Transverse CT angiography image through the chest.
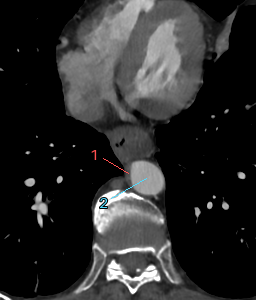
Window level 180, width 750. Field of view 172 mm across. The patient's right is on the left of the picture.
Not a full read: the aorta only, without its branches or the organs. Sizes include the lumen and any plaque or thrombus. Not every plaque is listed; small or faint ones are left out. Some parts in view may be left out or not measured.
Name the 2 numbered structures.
1. Non-calcified plaque or thrombus in the descending thoracic aorta.
2. Lumen of the descending thoracic aorta.
No aneurysm, dissection or stenosis here. Atherosclerosis, with non-calcified plaque or thrombus.